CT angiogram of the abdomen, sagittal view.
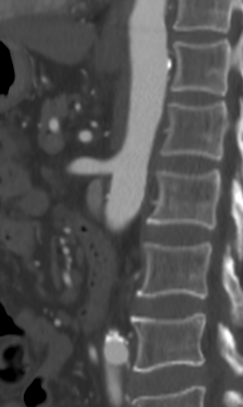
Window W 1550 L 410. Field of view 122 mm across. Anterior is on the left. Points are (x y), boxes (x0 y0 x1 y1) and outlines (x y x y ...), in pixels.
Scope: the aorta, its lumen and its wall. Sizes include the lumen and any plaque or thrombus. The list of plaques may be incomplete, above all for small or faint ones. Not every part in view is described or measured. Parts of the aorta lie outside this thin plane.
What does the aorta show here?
Aorta from the descending thoracic part to the abdominal part outline (127 0 171 0 175 5 169 35 170 77 159 119 165 128 159 153 152 157 152 182 147 184 144 205 124 226 114 229 100 209 112 180 111 161 127 130 131 87 131 65 124 45): single lumen, without aneurysm or stenosis, up to about 23 mm wide on this picture. Non-calcified wall material: (126 40); outline (161 121 165 126 163 140 159 153 152 157 155 165 152 182 148 183 148 163 152 156 157 127); outline (167 11 172 12 170 34 167 33 165 24). Calcified plaque: (169 64).
Abdominal aorta (103 331 128 358): not aneurysmal, dissected or narrowed, cut off-center by this plane. Lumen: outline (111 343 126 346 128 357 105 358 104 347), about 570 HU. Calcified plaque: (108 338).